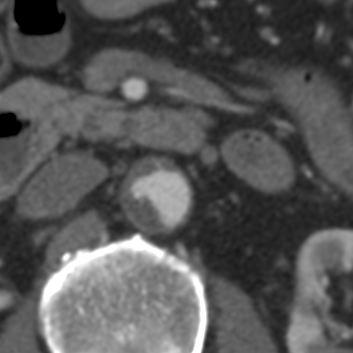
CT angiography of the abdomen, axial slice.
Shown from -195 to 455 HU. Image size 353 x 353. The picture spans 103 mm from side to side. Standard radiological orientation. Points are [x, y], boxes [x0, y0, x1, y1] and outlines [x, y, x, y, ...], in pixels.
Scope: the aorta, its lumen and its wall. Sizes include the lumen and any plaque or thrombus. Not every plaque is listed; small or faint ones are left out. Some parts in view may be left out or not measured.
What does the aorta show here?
Abdominal aorta outline [144, 159, 170, 161, 189, 180, 189, 210, 175, 227, 149, 229, 125, 208, 123, 180]: wall thickening from plaque or thrombus, without a tight stenosis, 22 x 20 mm. Contrast-filled lumen: outline [159, 170, 177, 173, 189, 187, 186, 211, 172, 227, 162, 222, 145, 195, 132, 194, 132, 185, 140, 177], taking 55% of the vessel's area. Non-calcified plaque or thrombus: outline [144, 159, 165, 159, 181, 168, 178, 173, 153, 170, 131, 185, 135, 198, 145, 197, 152, 203, 163, 229, 140, 225, 123, 203, 123, 180], along the right wall.